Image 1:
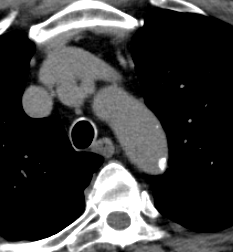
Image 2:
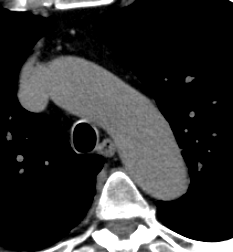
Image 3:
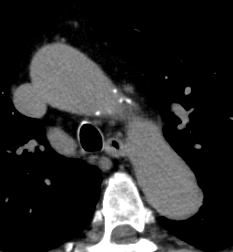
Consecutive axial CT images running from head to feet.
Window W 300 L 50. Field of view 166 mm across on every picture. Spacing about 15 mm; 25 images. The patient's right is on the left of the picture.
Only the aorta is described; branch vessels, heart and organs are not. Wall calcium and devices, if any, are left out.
Images 1-3 pass through the aortic arch.
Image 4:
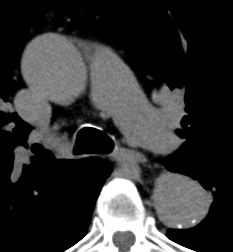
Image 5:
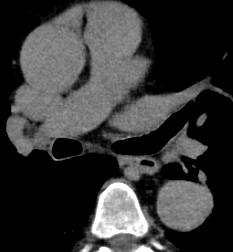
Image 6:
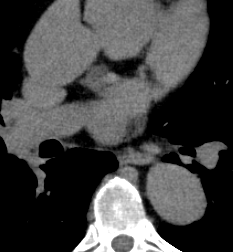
Images 4-6 pass through the ascending aorta and descending thoracic aorta.
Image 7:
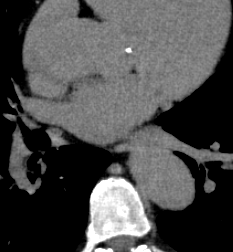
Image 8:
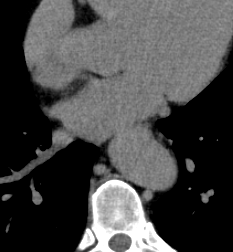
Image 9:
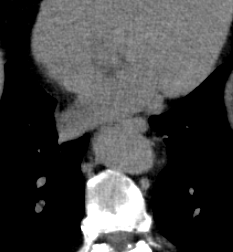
Images 7-9 pass through the proximal ascending aorta and descending thoracic aorta.
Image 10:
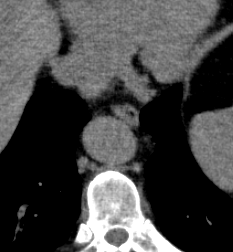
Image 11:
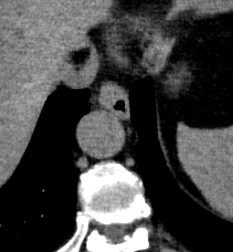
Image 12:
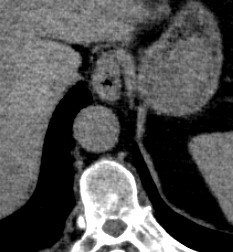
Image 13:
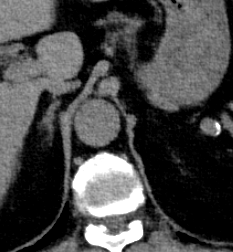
Images 10-13 pass through the descending thoracic aorta.
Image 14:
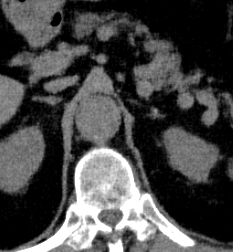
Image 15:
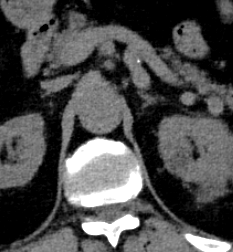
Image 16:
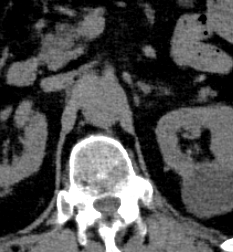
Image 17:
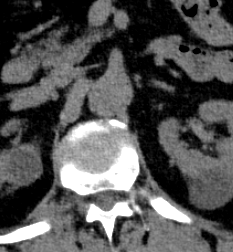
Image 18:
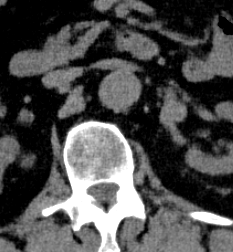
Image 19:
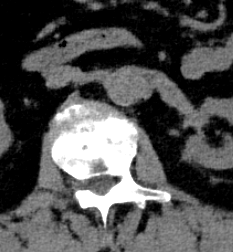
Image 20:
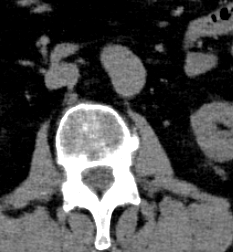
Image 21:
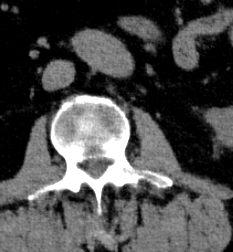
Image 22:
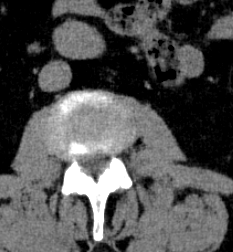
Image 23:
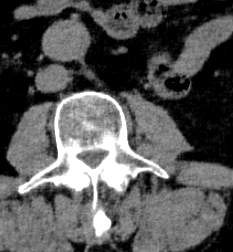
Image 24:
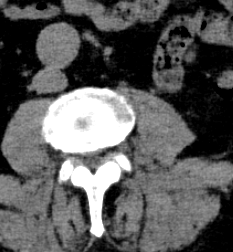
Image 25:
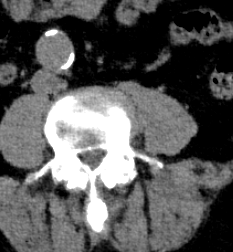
Images 21 to 25: abdominal aorta and aortic bifurcation.
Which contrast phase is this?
Non-contrast CT. The aortic blood measures about 50 HU.
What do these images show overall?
No aortic aneurysm.